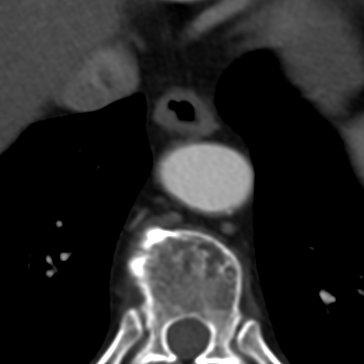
Transverse CT angiogram image through the chest.
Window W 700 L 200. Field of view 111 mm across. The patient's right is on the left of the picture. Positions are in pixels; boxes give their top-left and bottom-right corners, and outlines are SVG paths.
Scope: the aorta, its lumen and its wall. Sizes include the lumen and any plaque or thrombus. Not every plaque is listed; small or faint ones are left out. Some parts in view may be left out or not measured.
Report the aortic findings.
Descending aorta outline M192 145L230 150L245 163L250 181L245 195L236 204L205 210L188 204L165 183L163 163L174 152Z: single lumen, without aneurysm or stenosis, short axis about 20 mm (oblique cut).